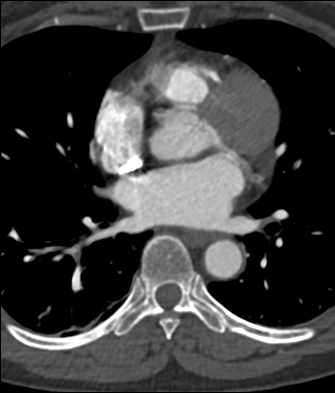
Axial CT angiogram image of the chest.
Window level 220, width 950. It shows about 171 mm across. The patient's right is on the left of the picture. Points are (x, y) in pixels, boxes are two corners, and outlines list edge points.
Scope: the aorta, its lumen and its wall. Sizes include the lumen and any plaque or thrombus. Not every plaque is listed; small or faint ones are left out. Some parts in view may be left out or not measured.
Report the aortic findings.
Proximal ascending aorta (151, 107)-(219, 159): unremarkable, short axis about 26 mm (oblique cut). Lumen: near 400 HU.
Descending aorta (206, 241)-(241, 277): unremarkable, diameter about 19 mm. Lumen: about 400 HU.